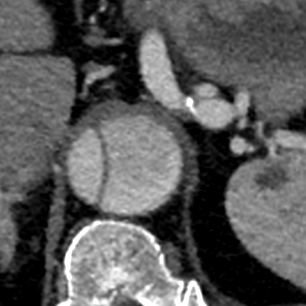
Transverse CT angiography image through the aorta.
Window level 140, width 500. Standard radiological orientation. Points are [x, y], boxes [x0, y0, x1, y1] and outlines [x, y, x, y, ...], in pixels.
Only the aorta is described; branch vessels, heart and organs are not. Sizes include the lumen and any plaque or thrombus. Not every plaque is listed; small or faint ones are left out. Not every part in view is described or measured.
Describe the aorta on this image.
Aorta: [66, 111, 182, 216]
- finding: dissection
- true lumen: outline [85, 127, 92, 127, 102, 142, 104, 158, 95, 181, 99, 202, 89, 202, 78, 195, 67, 175, 67, 150], along the right wall
- false lumen: [142, 164], on the left side, near 190 HU